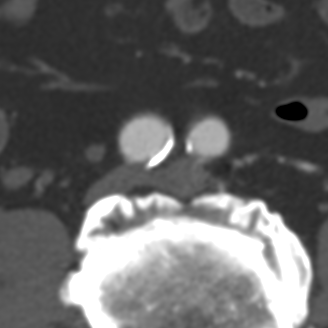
Transverse CT angiography image through the lower abdomen.
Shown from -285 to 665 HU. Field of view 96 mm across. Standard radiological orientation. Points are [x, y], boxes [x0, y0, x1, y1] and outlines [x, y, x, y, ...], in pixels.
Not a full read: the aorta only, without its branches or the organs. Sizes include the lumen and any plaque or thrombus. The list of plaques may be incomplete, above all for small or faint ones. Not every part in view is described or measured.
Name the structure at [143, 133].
Contrast-filled lumen of the right iliac artery.
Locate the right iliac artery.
[121, 115, 175, 167].
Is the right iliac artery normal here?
No aneurysm, dissection or stenosis.
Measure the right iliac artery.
About 14 mm wide, cut at a slant.
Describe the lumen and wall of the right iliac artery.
Contrast-filled lumen: outline [140, 115, 156, 115, 165, 122, 165, 133, 149, 153, 133, 153, 121, 139, 121, 129], along the right anterior wall. Calcified plaque: [158, 158], along the left posterior wall.
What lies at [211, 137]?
Contrast-filled lumen of the left iliac artery.
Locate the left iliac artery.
[185, 117, 228, 160].
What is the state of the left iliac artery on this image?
Single lumen, without aneurysm or stenosis.
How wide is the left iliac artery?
Short axis about 12 mm (oblique cut).
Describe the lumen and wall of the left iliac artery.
Contrast-filled lumen: about 360 HU. Calcified plaque: [189, 147], along the right posterior wall.